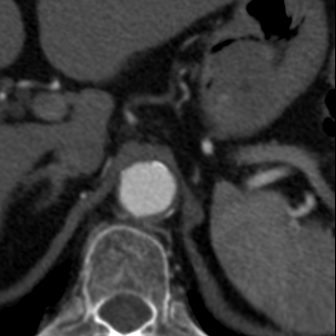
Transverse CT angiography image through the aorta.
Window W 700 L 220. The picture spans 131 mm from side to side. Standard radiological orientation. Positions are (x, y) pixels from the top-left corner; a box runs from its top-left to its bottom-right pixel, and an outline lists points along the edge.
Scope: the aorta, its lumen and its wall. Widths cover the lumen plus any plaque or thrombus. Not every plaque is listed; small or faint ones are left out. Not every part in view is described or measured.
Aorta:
Aorta outline (150, 162) (159, 162) (167, 169) (176, 187) (177, 199) (167, 216) (143, 220) (123, 204) (120, 188) (122, 174) (127, 169): not aneurysmal, dissected or narrowed, about 23 mm across. Non-calcified plaque or thrombus: (150, 217), on the posterior side.
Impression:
No aneurysm, dissection or stenosis here. Atherosclerosis, with non-calcified plaque or thrombus.